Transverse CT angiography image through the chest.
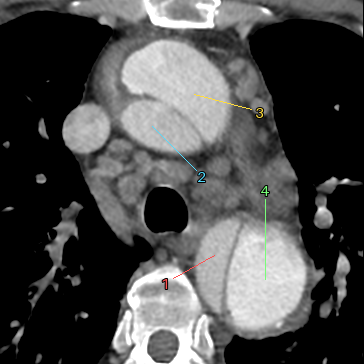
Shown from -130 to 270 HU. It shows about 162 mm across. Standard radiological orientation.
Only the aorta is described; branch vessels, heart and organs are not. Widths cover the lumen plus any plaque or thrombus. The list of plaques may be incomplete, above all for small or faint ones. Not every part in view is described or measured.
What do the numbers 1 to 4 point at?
1. True lumen of the descending thoracic aorta.
2. True lumen of the ascending aorta.
3. False lumen of the ascending aorta.
4. False lumen of the descending thoracic aorta.
Dissection of the ascending aorta. Aneurysm with dissection of the descending thoracic aorta. The ascending aorta is involved: Stanford type A.